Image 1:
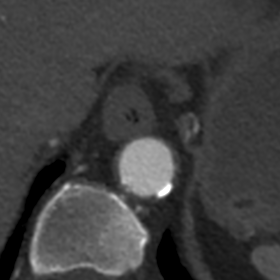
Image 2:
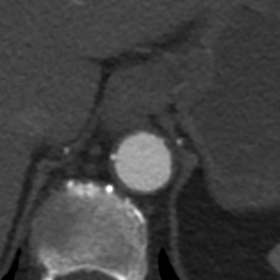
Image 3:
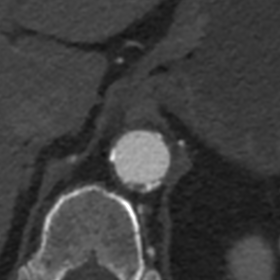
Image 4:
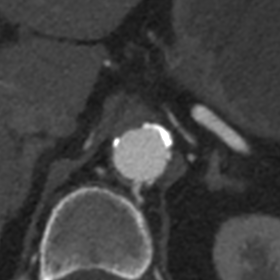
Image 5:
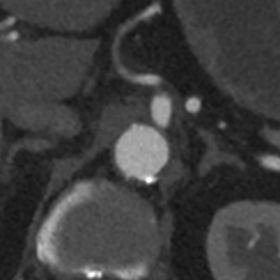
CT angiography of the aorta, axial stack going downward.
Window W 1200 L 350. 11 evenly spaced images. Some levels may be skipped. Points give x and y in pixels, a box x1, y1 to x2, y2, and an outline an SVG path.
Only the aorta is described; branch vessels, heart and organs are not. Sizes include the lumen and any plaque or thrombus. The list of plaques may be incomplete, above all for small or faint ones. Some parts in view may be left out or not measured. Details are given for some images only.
Image 4. Aorta outline M145 119L160 122L171 131L176 141L171 147V157L164 161L162 171L155 175L152 183H139L125 176L115 164V150L110 145V138L117 131H136Z: no aneurysm, dissection or stenosis. Patent lumen: (x=139, y=148). Wall calcification: (x=116, y=141), along the right wall; (x=164, y=135), on the left anterior side.
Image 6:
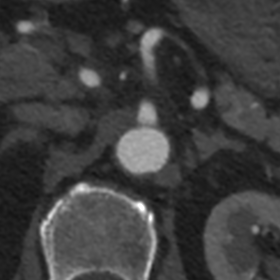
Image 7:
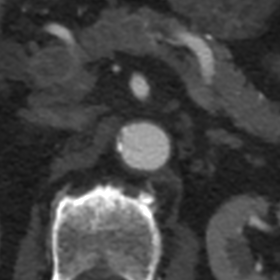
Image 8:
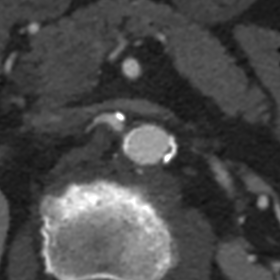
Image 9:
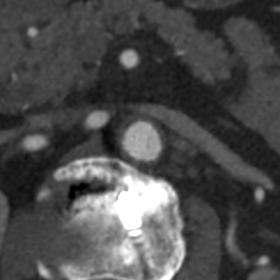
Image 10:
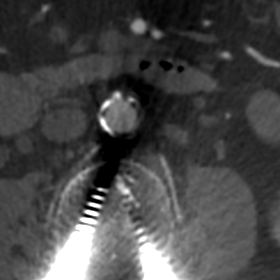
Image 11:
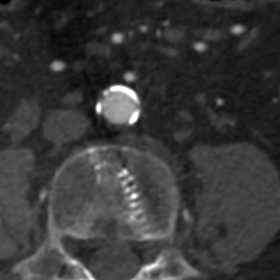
Image 7. Abdominal aorta outline M133 124H150L162 131L167 139V156L152 169L132 167L115 148L117 131L122 126Z: single lumen, without aneurysm or stenosis.
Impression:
No aneurysm, dissection or stenosis on these images. Atherosclerosis, with calcified plaque.